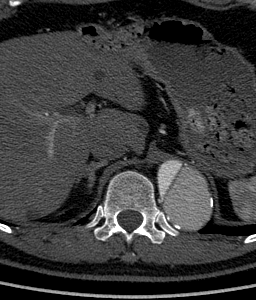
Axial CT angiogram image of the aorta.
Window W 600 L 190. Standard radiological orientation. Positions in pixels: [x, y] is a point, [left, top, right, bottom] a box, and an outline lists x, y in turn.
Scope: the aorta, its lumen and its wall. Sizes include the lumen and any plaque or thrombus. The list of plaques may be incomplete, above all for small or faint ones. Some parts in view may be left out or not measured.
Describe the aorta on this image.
Aorta: [157, 159, 213, 230]
- finding: dissection
- true lumen: outline [170, 159, 176, 160, 177, 162, 180, 161, 180, 168, 176, 174, 177, 177, 172, 180, 172, 186, 165, 189, 166, 191, 163, 201, 159, 193, 157, 176, 160, 166, 166, 160], along the right anterior wall
- false lumen: outline [185, 165, 199, 172, 204, 178, 207, 191, 210, 194, 209, 206, 211, 212, 209, 218, 195, 230, 180, 228, 179, 224, 169, 221, 170, 217, 166, 214, 164, 207, 167, 189, 176, 185, 173, 180, 181, 176, 181, 167], on the left posterior side, near 190 HU
- calcified plaque: [168, 218], along the right posterior wall; [177, 226], along the posterior wall; [211, 203], on the left side